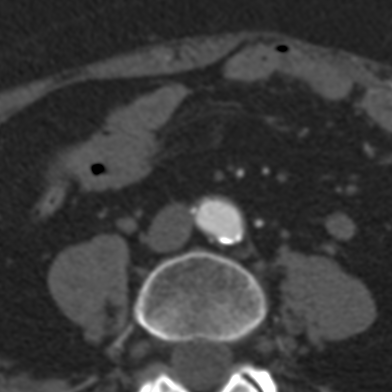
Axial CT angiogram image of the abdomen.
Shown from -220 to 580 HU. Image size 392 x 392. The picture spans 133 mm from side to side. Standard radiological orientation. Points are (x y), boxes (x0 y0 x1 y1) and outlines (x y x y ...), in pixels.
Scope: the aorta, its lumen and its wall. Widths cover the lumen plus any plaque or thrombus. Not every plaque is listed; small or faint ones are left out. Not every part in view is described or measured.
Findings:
Abdominal aorta outline (210 199 228 203 239 214 241 236 235 242 221 244 197 224 197 209): single lumen, without aneurysm or stenosis, short axis about 13 mm (oblique cut). Lumen: near 340 HU. Calcified plaque: (224 240), along the left posterior wall.
Summary:
No aneurysm, dissection or stenosis here. Atherosclerosis, with aortic wall calcification.